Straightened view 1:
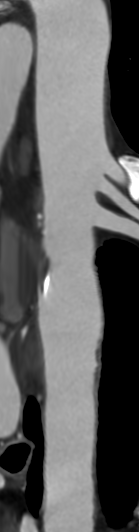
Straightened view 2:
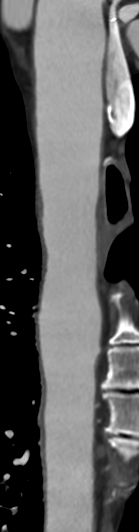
CT angiography: the aorta straightened along its center line, two perpendicular views.
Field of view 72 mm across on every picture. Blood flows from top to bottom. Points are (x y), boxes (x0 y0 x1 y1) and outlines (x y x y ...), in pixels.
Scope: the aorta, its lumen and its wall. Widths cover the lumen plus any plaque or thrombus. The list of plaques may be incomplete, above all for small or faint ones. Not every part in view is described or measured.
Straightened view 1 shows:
Aorta from the ascending part to the descending thoracic part (29 0 118 531): mildly dilated in the descending part. Calcified plaque: (46 283).
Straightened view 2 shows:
Aorta from the ascending part to the descending thoracic part (34 0 104 531): mild dilatation in the descending part.
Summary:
Mild dilatation of the descending thoracic aorta. Atherosclerosis, with calcified plaque.